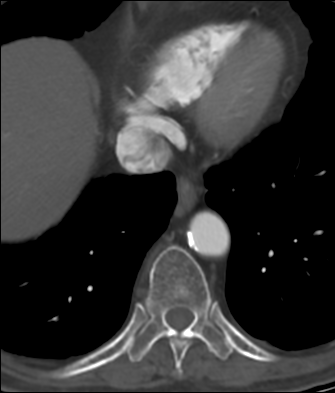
CT angiogram of the chest, axial slice.
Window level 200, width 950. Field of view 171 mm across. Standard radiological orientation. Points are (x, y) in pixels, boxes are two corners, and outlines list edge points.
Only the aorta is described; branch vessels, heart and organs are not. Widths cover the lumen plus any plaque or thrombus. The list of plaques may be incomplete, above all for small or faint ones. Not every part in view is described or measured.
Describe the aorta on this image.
Descending thoracic aorta: outline (203, 214) (214, 216) (223, 225) (228, 237) (228, 248) (218, 258) (199, 256) (187, 244) (187, 226) (195, 216)
- finding: no aneurysm, dissection or stenosis
- size: short axis about 20 mm (oblique cut)
- patent lumen: (209, 235)
- calcified plaque: (190, 236), along the right wall